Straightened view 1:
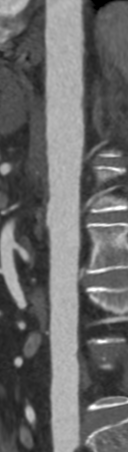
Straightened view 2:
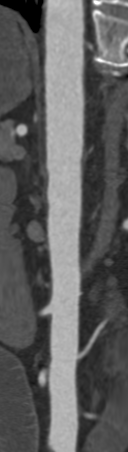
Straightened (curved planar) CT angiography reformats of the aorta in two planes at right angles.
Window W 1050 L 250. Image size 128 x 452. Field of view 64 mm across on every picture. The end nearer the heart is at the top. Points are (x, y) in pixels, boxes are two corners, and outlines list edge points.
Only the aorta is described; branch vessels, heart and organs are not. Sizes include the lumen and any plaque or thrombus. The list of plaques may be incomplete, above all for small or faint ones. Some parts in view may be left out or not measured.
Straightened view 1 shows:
Aorta from the descending thoracic part to the abdominal part (45, 0)-(83, 451): normal, up to about 18 mm wide on this picture.
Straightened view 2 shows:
Aorta from the descending thoracic part to the abdominal part (44, 0)-(83, 451): unremarkable, greatest width here about 19 mm.
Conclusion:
Normal aorta here.